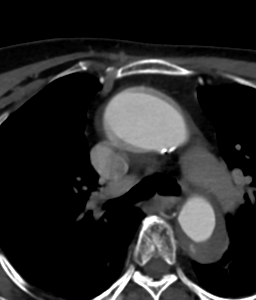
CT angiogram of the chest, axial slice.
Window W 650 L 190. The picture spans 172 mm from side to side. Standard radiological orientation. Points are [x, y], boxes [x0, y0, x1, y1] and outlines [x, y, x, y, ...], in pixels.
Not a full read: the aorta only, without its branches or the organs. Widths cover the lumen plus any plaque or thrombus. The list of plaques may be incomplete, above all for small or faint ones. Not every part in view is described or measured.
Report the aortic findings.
Ascending aorta outline [128, 89, 142, 89, 146, 93, 171, 105, 182, 118, 185, 128, 185, 139, 170, 152, 159, 152, 155, 149, 144, 149, 134, 146, 117, 136, 111, 136, 105, 128, 106, 108, 115, 96]: borderline in width, below aneurysm size; no dissection or stenosis, about 38 mm wide, cut at a slant. Wall calcification: [164, 150], on the left posterior side.
Descending thoracic aorta outline [190, 185, 205, 189, 212, 194, 226, 223, 228, 236, 227, 249, 213, 262, 195, 261, 185, 252, 179, 243, 175, 213]: non-enhancing wall thickening beside a narrowed lumen, about 34 mm wide, cut at a slant. Patent lumen: outline [193, 197, 200, 197, 206, 201, 210, 205, 214, 215, 214, 226, 210, 235, 200, 241, 192, 239, 184, 231, 178, 219, 183, 206], on the right anterior side, taking 40% of the vessel's area, near 320 HU. Wall thickening: [210, 249], around most of the circumference, about 60 HU.